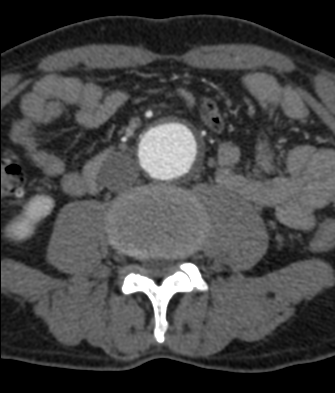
Transverse CT angiography image through the abdomen.
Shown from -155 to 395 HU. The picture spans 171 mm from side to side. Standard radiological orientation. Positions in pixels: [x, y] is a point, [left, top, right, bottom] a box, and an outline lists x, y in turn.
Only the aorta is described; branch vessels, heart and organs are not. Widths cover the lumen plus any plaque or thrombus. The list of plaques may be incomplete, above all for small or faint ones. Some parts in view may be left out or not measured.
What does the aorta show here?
Abdominal aorta: [139, 118, 203, 180]
- finding: aneurysmal
- size: measuring 35 by 32 mm
- contrast-filled lumen: outline [165, 123, 180, 123, 192, 133, 195, 141, 195, 155, 187, 172, 177, 177, 161, 180, 152, 177, 140, 165, 139, 143, 151, 127]
- non-calcified plaque or thrombus: [200, 147], along the left wall, about 40 HU